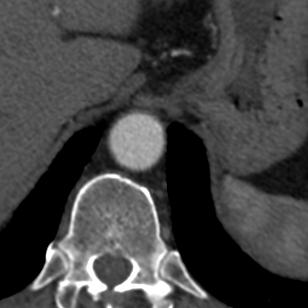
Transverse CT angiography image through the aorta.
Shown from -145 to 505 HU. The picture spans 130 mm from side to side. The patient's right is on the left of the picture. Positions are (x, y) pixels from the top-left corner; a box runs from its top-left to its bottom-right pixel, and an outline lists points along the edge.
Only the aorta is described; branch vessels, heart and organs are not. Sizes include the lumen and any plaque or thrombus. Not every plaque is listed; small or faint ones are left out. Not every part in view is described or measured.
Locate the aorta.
(110, 114)-(162, 167).
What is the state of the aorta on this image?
Not aneurysmal, dissected or narrowed.
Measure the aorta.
About 23 mm across.
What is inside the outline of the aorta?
Patent lumen: about 270 HU.